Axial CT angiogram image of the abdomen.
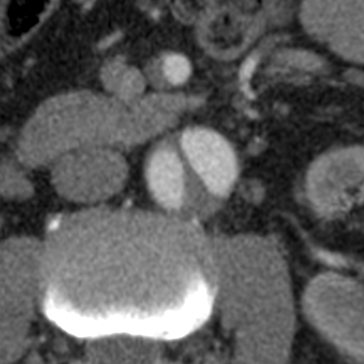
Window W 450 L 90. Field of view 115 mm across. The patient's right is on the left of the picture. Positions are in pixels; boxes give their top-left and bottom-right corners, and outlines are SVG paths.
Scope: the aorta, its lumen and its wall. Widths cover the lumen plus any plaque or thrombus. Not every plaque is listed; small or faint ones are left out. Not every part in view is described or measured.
FINDINGS
Abdominal aorta x1=149 y1=129 x2=235 y2=215: dissection, about 28 mm across. True lumen: outline M196 129L219 135L235 157V178L223 194L208 191L181 147L183 133Z, along the left anterior wall. False lumen: outline M158 150L174 152L182 164L184 193L177 208L165 206L149 187V163Z, on the right side, about 180 HU. Non-calcified plaque or thrombus: (x=197, y=199), on the posterior side.
Summary:
Dissection of the abdominal aorta.